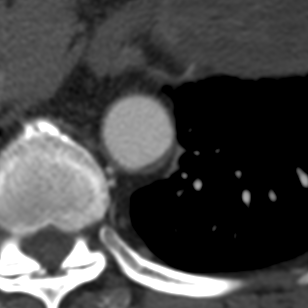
Axial CT angiography image of the chest.
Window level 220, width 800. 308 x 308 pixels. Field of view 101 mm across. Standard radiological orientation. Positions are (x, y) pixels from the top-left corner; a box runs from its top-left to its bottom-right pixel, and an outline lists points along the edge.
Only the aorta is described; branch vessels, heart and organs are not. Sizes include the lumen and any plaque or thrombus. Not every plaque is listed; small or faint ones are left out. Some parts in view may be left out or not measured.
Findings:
Descending thoracic aorta (106, 98)-(169, 170): no aneurysm, dissection or stenosis, 24 x 21 mm.
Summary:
No aneurysm, dissection or stenosis here.